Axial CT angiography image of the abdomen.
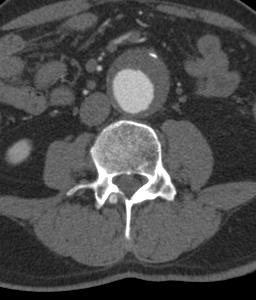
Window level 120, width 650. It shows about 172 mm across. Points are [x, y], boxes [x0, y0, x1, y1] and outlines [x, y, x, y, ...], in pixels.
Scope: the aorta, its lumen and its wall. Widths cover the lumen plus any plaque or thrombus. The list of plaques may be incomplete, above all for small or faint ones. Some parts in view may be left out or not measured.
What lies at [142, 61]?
Non-calcified wall material in the abdominal aorta.
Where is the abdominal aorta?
[107, 48, 168, 116].
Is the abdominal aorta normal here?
Aneurysm.
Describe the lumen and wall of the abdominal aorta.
Contrast-filled lumen: outline [125, 69, 139, 70, 151, 83, 153, 96, 145, 109, 133, 113, 124, 110, 118, 103, 114, 95, 113, 81, 118, 73], on the right posterior side. Non-calcified wall material: [142, 61], nearly circumferential, near 40 HU. Calcified plaque: [153, 55], on the left anterior side.
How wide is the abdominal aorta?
About 44 mm across.